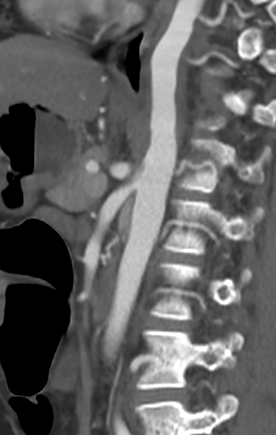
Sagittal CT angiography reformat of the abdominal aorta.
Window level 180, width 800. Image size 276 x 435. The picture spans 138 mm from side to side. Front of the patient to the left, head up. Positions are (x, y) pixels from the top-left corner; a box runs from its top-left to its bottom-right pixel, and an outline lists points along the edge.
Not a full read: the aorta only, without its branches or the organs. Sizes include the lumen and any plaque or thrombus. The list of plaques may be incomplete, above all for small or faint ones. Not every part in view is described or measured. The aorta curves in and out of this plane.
FINDINGS
Aorta from the descending thoracic part to the abdominal part outline (181, 0) (201, 1) (175, 62) (172, 97) (174, 163) (164, 194) (162, 217) (134, 296) (119, 329) (110, 329) (136, 203) (137, 190) (131, 185) (144, 171) (144, 160) (152, 143) (153, 55): no aneurysm, dissection or stenosis, greatest width here about 15 mm.
Impression:
No aneurysm, dissection or stenosis here.